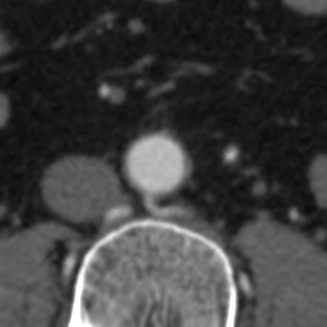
CT angiography of the abdomen, axial slice.
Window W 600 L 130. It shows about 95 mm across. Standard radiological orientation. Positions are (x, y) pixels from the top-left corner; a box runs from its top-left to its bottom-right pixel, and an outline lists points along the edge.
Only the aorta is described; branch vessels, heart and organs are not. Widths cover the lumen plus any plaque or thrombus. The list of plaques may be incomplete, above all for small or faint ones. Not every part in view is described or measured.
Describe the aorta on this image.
Abdominal aorta (131, 139)-(181, 191): single lumen, without aneurysm or stenosis, about 15 mm across.